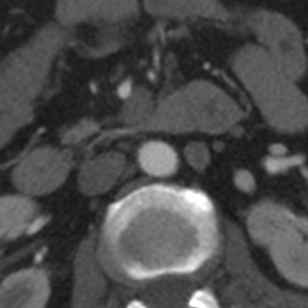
Axial CT angiography image of the abdomen.
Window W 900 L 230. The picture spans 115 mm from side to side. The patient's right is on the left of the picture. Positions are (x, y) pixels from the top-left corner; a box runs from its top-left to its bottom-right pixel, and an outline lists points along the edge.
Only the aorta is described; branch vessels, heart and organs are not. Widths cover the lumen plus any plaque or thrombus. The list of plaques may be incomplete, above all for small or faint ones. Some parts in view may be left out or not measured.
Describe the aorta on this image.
Abdominal aorta outline (148, 142) (162, 142) (175, 153) (175, 167) (168, 174) (150, 174) (140, 164) (140, 150): normal, measuring 14 by 12 mm. Lumen: near 360 HU.